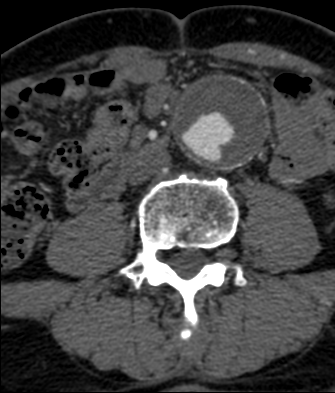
CT angiogram of the abdomen, axial slice.
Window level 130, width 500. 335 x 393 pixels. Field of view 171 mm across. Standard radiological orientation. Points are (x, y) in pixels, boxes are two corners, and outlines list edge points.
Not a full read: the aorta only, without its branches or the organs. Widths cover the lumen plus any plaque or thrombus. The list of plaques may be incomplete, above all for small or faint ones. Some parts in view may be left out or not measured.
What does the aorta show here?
Abdominal aorta: outline (209, 77) (229, 77) (248, 85) (261, 98) (268, 113) (268, 133) (264, 144) (252, 159) (238, 167) (221, 169) (198, 163) (183, 150) (174, 132) (174, 112) (183, 93) (198, 81)
- finding: aneurysm
- size: diameter about 48 mm
- contrast-filled lumen: outline (213, 113) (218, 113) (232, 128) (230, 139) (218, 145) (219, 157) (214, 160) (194, 152) (182, 138) (183, 134) (202, 115), on the right posterior side
- non-calcified wall material: (239, 107), nearly circumferential, near 40 HU